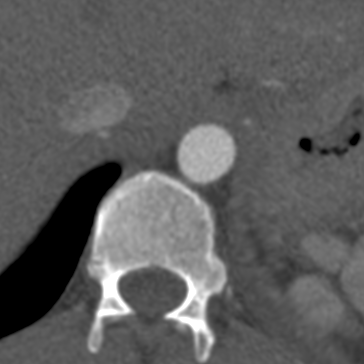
Axial CT angiography image of the aorta.
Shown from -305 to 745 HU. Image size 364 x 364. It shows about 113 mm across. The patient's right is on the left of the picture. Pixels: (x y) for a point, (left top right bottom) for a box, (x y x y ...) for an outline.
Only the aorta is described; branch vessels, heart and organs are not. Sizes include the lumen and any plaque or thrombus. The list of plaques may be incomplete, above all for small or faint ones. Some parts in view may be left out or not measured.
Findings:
Aorta (178 126 233 181): unremarkable, measuring 19 by 17 mm. Lumen: near 410 HU.
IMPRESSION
Normal aorta here.